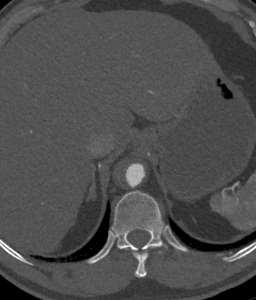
Transverse CT angiogram image through the aorta.
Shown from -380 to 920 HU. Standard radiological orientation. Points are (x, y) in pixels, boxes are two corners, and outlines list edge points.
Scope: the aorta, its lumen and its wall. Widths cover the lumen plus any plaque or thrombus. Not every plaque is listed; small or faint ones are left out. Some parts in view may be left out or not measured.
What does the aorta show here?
Aorta outline (122, 162) (131, 162) (134, 164) (138, 163) (142, 166) (144, 175) (137, 184) (133, 186) (122, 186) (116, 181) (115, 169): dissected, with a true and a false lumen. True lumen: outline (137, 163) (142, 166) (144, 175) (137, 184) (131, 186) (127, 180) (126, 172) (128, 167), on the left side. False lumen: outline (122, 162) (132, 163) (126, 168) (124, 175) (125, 180) (129, 185) (128, 186) (120, 185) (115, 179) (115, 169), on the right side, near 60 HU.